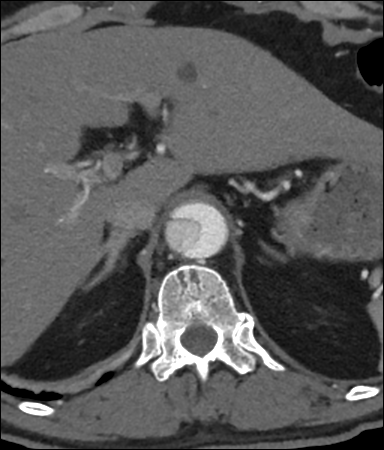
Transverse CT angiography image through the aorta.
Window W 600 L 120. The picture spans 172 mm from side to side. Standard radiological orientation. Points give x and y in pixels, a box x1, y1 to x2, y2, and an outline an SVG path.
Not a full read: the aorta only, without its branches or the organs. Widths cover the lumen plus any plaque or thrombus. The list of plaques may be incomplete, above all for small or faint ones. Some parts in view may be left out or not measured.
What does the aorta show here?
[{"segment": "aorta", "location": "outline M195 203L213 207L224 218L225 241L207 257H188L177 251L167 238V228L174 210Z", "finding": "dissection, with two lumens", "size": "27 x 25 mm", "true lumen": "(x=184, y=233), along the right wall", "false lumen": "(x=212, y=229), on the left side, near 290 HU"}]